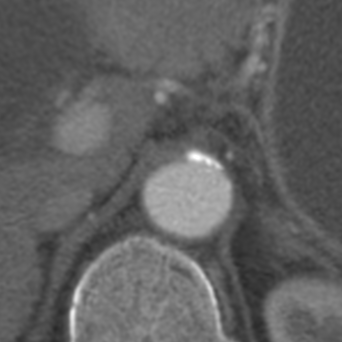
Axial CT angiography image of the aorta.
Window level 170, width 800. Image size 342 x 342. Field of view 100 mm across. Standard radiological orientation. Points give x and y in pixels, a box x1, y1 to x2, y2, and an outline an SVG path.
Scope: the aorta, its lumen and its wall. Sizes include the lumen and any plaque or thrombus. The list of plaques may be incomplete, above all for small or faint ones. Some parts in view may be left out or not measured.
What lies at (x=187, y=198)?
Lumen of the aorta.
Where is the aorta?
Outline M191 151L211 156L237 189V198L225 215L202 235H181L163 229L144 201L146 182L163 167L181 163Z.
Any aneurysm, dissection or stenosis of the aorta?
No aneurysm, dissection or stenosis.
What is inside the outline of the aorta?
Lumen: about 290 HU. Wall calcification: (x=208, y=161), along the left anterior wall.
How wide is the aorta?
Diameter about 25 mm.